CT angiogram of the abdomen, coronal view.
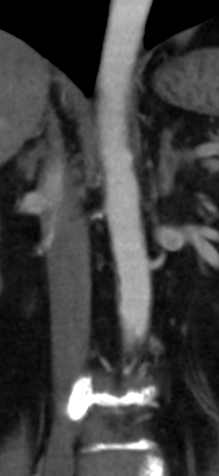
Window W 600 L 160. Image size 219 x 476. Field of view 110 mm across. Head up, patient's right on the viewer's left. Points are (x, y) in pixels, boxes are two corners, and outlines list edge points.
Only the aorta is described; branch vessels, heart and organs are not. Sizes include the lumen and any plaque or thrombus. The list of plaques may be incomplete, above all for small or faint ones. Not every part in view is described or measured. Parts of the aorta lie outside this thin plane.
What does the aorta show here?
Aorta from the descending thoracic part to the abdominal part outline (113, 0) (151, 0) (129, 75) (124, 111) (125, 145) (132, 154) (131, 167) (139, 196) (139, 229) (150, 267) (148, 284) (152, 305) (148, 309) (143, 335) (133, 340) (126, 337) (117, 305) (121, 279) (114, 265) (112, 234) (104, 214) (108, 192) (100, 147) (100, 71): not aneurysmal, dissected or narrowed, only partly in this plane.